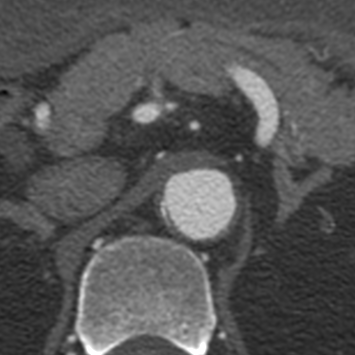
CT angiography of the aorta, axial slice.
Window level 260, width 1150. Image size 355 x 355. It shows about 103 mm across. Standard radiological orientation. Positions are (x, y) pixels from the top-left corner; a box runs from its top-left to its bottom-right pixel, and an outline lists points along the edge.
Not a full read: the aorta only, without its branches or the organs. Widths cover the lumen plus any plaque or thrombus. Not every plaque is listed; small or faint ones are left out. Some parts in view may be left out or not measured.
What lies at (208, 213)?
Patent lumen of the aorta.
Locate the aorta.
Outline (188, 164) (214, 168) (231, 183) (233, 213) (221, 234) (189, 239) (160, 222) (160, 188) (174, 171).
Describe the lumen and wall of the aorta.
Patent lumen: near 500 HU.
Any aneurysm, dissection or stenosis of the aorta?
Not aneurysmal, dissected or narrowed.
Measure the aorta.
Measuring 23 by 22 mm.